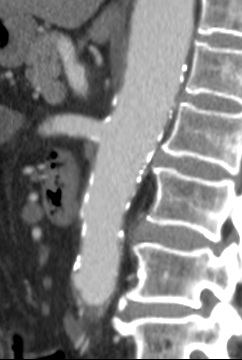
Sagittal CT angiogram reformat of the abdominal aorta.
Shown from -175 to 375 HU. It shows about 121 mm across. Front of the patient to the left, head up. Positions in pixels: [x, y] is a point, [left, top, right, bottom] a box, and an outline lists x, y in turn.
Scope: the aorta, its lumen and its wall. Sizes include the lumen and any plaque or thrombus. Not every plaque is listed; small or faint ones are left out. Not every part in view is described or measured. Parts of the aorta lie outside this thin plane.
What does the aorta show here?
Aorta from the descending thoracic part to the abdominal part outline [138, 0, 192, 0, 186, 71, 174, 95, 170, 119, 121, 216, 115, 289, 99, 306, 101, 310, 83, 310, 73, 297, 72, 269, 82, 251, 80, 210, 97, 159, 98, 145, 92, 138, 98, 124, 112, 114, 112, 100, 124, 84]: wider than usual in the abdominal part, up to about 29 mm wide on this picture. Non-calcified wall material: [78, 295], near 70 HU. Wall calcification: [77, 265]; [84, 229]; [91, 181]; [138, 179]; [148, 158]; [184, 67].